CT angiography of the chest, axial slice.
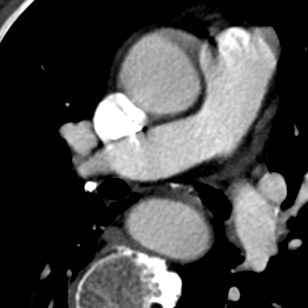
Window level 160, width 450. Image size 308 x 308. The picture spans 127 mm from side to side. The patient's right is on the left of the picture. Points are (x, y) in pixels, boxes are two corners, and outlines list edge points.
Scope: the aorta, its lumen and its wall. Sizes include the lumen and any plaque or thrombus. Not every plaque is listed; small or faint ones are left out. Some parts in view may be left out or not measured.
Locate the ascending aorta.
Outline (162, 29) (184, 32) (190, 38) (185, 54) (200, 80) (200, 91) (193, 103) (178, 113) (154, 116) (146, 113) (124, 93) (124, 88) (119, 83) (119, 74) (129, 51) (144, 36).
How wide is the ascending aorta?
About 34 mm across.
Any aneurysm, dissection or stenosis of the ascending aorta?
Single lumen, without aneurysm or stenosis.
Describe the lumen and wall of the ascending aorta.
Contrast-filled lumen: about 230 HU.
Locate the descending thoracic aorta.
Outline (152, 198) (189, 204) (206, 224) (208, 247) (194, 259) (175, 259) (136, 241) (127, 230) (127, 218) (139, 203).
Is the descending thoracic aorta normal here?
Not aneurysmal, dissected or narrowed.
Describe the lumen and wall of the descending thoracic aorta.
Contrast-filled lumen: about 230 HU.
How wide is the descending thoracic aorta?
Short axis about 24 mm (oblique cut).